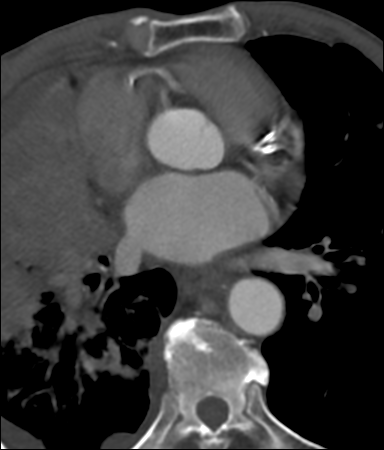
CT angiography of the chest, axial slice.
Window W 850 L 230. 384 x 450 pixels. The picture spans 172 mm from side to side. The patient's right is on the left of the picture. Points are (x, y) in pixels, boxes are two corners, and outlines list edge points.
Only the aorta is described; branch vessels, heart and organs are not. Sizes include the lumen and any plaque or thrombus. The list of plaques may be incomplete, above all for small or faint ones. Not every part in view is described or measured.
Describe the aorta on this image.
Descending aorta outline (243, 281) (264, 282) (279, 298) (278, 320) (266, 332) (247, 330) (233, 317) (231, 296) (233, 289): no aneurysm, dissection or stenosis, measuring 25 by 22 mm.